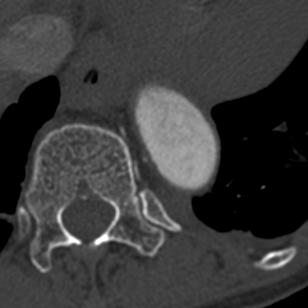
CT angiography of the aorta, axial slice.
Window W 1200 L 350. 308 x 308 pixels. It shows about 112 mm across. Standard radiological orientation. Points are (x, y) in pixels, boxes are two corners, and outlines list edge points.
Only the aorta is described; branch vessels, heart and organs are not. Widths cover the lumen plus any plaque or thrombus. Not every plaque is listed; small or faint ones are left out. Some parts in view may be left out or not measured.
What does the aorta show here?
[{"segment": "aorta", "location": "(134, 83)-(218, 191)", "finding": "not aneurysmal, dissected or narrowed", "size": "about 25 mm wide, cut at a slant", "lumen": "near 450 HU"}]